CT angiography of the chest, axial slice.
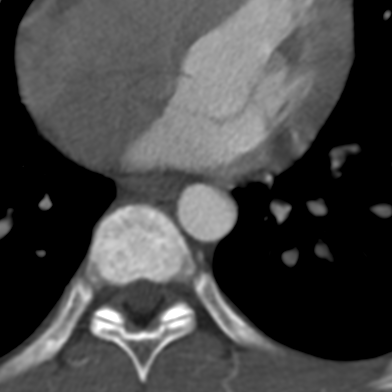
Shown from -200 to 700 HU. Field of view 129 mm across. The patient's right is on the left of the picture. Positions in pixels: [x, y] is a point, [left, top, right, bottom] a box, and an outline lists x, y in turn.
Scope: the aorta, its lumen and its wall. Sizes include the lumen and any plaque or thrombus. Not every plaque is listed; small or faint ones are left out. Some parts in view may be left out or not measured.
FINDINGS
Descending aorta [179, 184, 235, 240]: normal, measuring 20 by 17 mm.
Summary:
Normal aorta here.